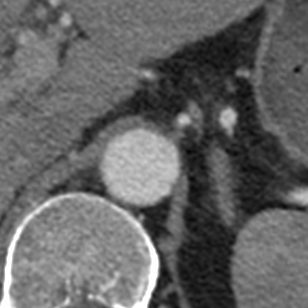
Transverse CT angiogram image through the aorta.
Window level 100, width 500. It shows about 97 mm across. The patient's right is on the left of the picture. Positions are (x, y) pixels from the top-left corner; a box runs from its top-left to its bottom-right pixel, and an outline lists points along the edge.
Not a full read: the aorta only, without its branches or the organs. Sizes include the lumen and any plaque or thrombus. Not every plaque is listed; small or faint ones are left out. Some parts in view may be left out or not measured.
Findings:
Aorta (104, 131)-(178, 203): no aneurysm, dissection or stenosis, measuring 24 by 23 mm. Contrast-filled lumen: near 210 HU.
Impression:
No aneurysm, dissection or stenosis here.